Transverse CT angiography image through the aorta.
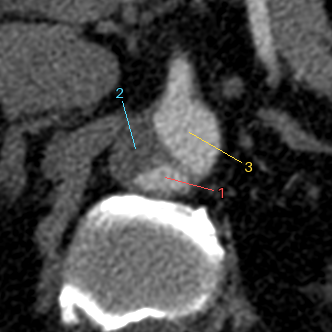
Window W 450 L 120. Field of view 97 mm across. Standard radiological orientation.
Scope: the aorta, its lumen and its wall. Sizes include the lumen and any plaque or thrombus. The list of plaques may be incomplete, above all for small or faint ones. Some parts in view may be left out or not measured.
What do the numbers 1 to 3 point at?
1. False lumen of the aorta.
2. Non-calcified wall material in the aorta.
3. True lumen of the aorta.
Dissection of the aorta.